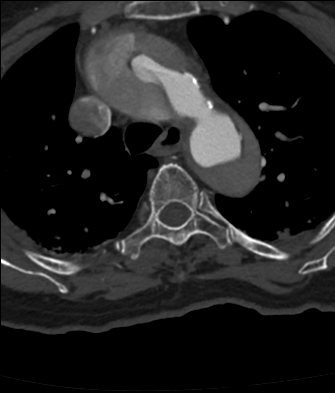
Transverse CT angiography image through the upper chest.
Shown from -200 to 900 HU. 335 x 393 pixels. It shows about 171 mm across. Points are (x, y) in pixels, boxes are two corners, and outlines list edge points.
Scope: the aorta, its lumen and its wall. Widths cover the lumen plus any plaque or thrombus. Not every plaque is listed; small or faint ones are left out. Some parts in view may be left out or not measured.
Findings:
Aortic arch outline (133, 31) (151, 34) (175, 48) (199, 74) (201, 91) (217, 106) (235, 113) (253, 134) (260, 147) (261, 171) (250, 188) (223, 192) (195, 170) (190, 159) (191, 124) (185, 118) (152, 121) (134, 116) (92, 86) (86, 70) (89, 53) (106, 39): dissection, cut lengthwise, about 41 mm wide. True lumen: (214, 140). False lumen: outline (133, 31) (151, 34) (185, 60) (180, 71) (147, 49) (131, 59) (134, 76) (167, 95) (163, 104) (173, 114) (167, 120) (120, 110) (109, 92) (102, 95) (88, 78) (89, 53) (106, 39); outline (219, 107) (235, 113) (253, 134) (260, 147) (260, 175) (256, 182) (243, 192) (223, 192) (210, 180) (201, 176) (191, 164) (193, 160) (202, 168) (211, 168) (236, 160) (241, 155) (242, 131) (236, 129) (231, 117) (227, 113) (220, 112). Wall calcification: (194, 81); (210, 106).
IMPRESSION
Dissection of the aortic arch. Calcified plaque.